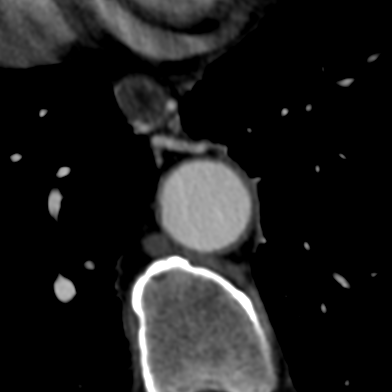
CT angiography of the chest, axial slice.
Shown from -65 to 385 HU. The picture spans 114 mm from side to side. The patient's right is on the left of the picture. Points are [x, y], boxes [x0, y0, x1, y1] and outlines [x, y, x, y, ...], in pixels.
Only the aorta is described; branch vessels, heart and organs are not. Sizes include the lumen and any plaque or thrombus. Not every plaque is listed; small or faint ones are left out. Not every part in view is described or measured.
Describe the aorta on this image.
Descending aorta: [163, 162, 249, 250]
- finding: single lumen, without aneurysm or stenosis
- size: diameter about 26 mm
- patent lumen: about 220 HU